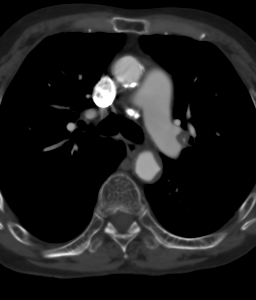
Transverse CT angiography image through the chest.
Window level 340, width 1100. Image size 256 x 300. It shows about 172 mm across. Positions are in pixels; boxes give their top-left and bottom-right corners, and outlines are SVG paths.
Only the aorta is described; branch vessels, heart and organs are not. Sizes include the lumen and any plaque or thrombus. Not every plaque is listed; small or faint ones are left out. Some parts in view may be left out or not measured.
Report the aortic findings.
Ascending aorta outline M124 56L135 58L140 61L145 68L144 78L136 88L123 89L113 73L114 64Z: not aneurysmal, dissected or narrowed, 23 x 21 mm. Lumen: (x=127, y=69), near 520 HU. Wall calcification: (x=133, y=84), on the posterior side.
Descending aorta outline M146 149L154 150L161 162L160 177L153 182L141 180L133 173L132 169L133 161Z: no aneurysm, dissection or stenosis, 23 x 20 mm. Lumen: outline M144 151H149L153 155L159 167V170L150 180L142 179L138 175L139 173L135 171L136 159L138 155Z, about 490 HU. Non-calcified wall material: (x=157, y=158), along the left anterior wall; (x=157, y=177), on the left posterior side.